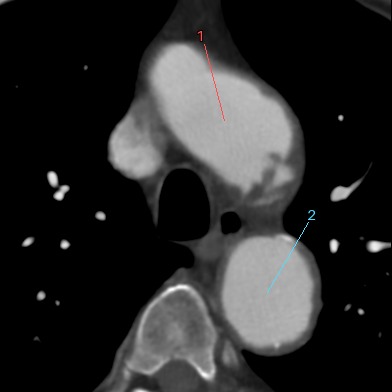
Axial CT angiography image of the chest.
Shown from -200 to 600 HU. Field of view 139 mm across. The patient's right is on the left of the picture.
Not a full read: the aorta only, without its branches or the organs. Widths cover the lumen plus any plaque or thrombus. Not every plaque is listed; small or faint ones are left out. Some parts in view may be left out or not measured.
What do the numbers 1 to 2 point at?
1. Patent lumen of the ascending aorta.
2. Patent lumen of the descending thoracic aorta.
Mild dilatation of the descending thoracic aorta.